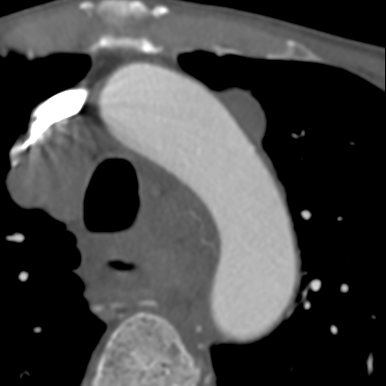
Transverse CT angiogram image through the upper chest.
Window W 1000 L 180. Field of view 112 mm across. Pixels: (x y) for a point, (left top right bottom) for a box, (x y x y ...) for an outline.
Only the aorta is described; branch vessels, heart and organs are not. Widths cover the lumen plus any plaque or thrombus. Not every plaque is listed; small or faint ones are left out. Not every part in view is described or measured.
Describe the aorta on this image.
Aortic arch outline (128 64 168 68 212 94 254 147 279 193 293 241 295 281 279 318 256 336 237 339 225 334 213 319 211 292 220 263 220 232 211 211 171 171 120 141 101 115 98 94): single lumen, without aneurysm or stenosis, cut lengthwise, about 26 mm wide. Patent lumen: near 390 HU.